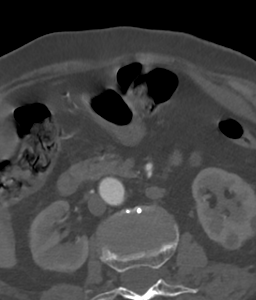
Transverse CT angiography image through the abdomen.
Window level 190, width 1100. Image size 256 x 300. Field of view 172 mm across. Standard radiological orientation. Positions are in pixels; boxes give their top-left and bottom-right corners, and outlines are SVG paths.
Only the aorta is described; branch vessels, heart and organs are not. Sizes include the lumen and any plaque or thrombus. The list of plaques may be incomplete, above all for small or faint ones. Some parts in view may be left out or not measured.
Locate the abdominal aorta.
Outline M106 179H113L121 185L122 198L119 202L109 203L102 197L100 186Z.
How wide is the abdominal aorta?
Short axis about 15 mm (oblique cut).
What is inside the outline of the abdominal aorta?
Lumen: near 340 HU.
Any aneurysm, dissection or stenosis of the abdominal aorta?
Single lumen, without aneurysm or stenosis.